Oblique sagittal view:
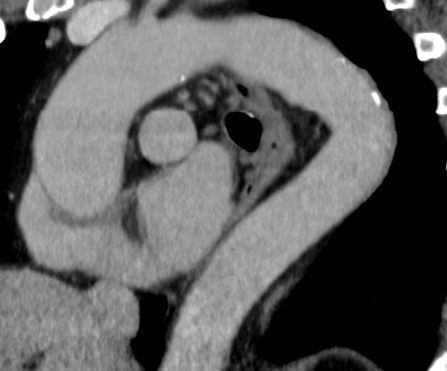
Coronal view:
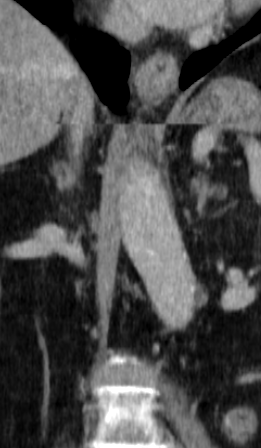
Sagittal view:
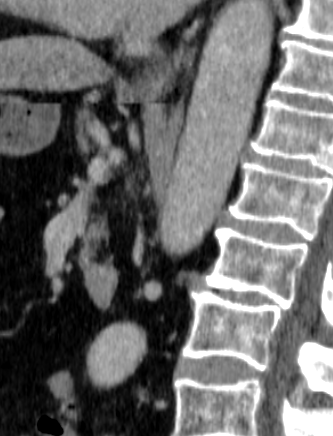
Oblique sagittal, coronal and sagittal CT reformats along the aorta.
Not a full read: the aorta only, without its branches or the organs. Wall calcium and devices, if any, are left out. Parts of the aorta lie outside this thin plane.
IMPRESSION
This is a venous-phase CT. The aortic blood measures about 120 HU. No aneurysm or dissection.